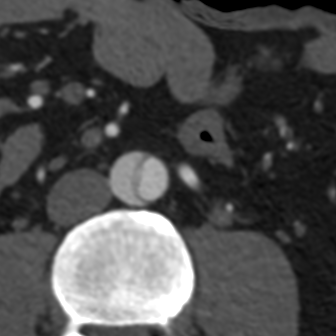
Axial CT angiography image of the abdomen.
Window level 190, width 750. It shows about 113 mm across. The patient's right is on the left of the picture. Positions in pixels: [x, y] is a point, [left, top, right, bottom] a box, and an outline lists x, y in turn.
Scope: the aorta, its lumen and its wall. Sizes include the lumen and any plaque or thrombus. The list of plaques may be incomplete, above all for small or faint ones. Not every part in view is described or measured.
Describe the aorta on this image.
Abdominal aorta: [112, 154, 165, 203]
- finding: dissection, with two lumens
- size: measuring 19 by 17 mm
- true lumen: outline [147, 158, 154, 158, 165, 169, 165, 187, 151, 199, 136, 191, 136, 169], along the left wall
- false lumen: [123, 175], along the right wall, near 260 HU